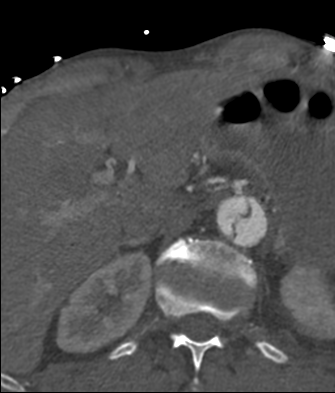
CT angiography of the aorta, axial slice.
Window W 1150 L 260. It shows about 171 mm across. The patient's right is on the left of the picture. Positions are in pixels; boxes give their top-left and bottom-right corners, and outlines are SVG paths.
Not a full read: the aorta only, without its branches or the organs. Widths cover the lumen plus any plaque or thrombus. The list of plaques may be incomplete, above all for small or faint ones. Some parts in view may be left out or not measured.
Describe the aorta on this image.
Aorta: outline M236 193H243L256 199L264 211L266 219L265 233L256 244L249 247L235 244L229 240L220 231L216 222L219 204Z
- finding: dissection
- size: 28 x 25 mm
- true lumen: outline M235 195L244 200L246 197H252L253 202L247 208V212L240 215L242 219L232 222L231 226L234 232L231 239H228L217 226L216 215L219 204Z, along the right anterior wall
- false lumen: outline M254 201L264 211L266 230L256 244L244 247L231 240L236 236V227L233 222L248 217L252 213Z, along the left posterior wall, near 430 HU